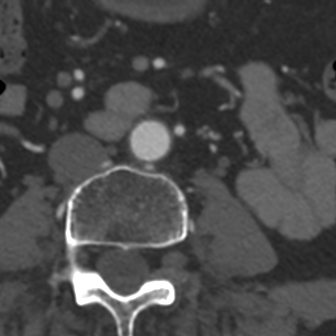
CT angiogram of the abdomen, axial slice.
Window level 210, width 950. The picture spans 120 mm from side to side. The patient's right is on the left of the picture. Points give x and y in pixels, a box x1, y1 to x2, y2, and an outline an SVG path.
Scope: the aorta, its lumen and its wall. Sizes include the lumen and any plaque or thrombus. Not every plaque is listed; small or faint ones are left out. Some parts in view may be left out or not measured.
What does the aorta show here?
[{"segment": "abdominal aorta", "location": "x1=131 y1=123 x2=168 y2=158", "finding": "no aneurysm, dissection or stenosis", "size": "diameter about 13 mm"}]